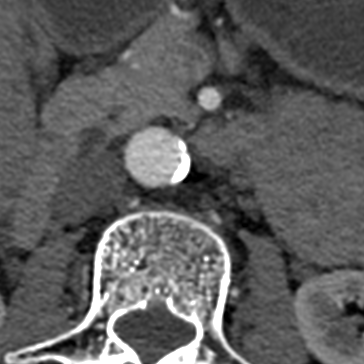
Transverse CT angiography image through the abdomen.
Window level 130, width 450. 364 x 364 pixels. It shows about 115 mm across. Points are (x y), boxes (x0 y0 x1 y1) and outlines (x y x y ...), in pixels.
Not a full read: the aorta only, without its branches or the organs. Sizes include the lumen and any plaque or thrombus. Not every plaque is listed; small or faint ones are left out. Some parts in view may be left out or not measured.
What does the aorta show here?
Abdominal aorta outline (146 127 162 127 184 140 188 171 180 181 170 186 146 186 126 168 124 149 132 136): single lumen, without aneurysm or stenosis, measuring 21 by 19 mm. Calcified plaque: (180 175), on the left side.